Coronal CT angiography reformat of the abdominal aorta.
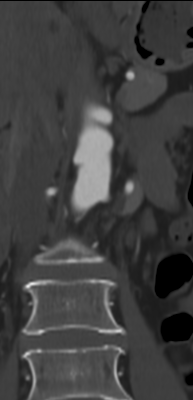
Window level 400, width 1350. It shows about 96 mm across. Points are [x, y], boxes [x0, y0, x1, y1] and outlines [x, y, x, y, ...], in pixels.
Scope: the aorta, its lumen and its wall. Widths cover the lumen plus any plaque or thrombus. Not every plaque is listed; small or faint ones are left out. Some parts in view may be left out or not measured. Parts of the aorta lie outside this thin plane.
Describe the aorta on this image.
Abdominal aorta [71, 105, 113, 211]: no aneurysm, dissection or stenosis, cut off-center by this plane.